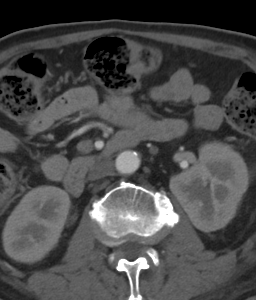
Transverse CT angiography image through the abdomen.
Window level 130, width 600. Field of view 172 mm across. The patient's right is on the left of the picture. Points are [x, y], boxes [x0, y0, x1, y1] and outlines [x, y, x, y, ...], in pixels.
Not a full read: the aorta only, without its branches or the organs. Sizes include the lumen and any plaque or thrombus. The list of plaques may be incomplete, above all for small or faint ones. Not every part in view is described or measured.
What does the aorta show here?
Abdominal aorta: [116, 151, 139, 173]
- finding: single lumen, without aneurysm or stenosis
- size: measuring 17 by 15 mm
- calcified plaque: [134, 153], on the left anterior side